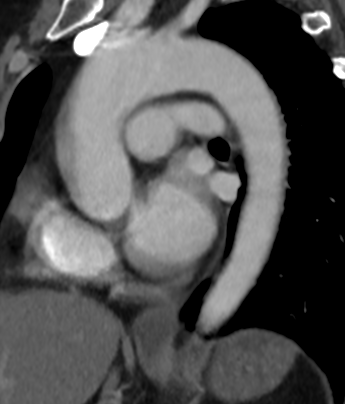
CT angiogram, oblique sagittal view along the aortic arch.
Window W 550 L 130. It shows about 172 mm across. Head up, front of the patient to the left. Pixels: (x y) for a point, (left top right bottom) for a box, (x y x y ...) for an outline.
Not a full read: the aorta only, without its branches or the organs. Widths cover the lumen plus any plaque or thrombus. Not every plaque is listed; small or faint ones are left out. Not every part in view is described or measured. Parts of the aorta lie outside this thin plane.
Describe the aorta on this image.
Aorta from the ascending part to the descending thoracic part outline (139 28 200 38 235 53 260 76 281 127 284 173 267 252 235 308 206 333 200 330 201 312 232 257 250 192 241 134 219 101 202 90 173 90 126 110 118 134 131 166 130 187 70 187 61 180 56 124 86 56 104 36): borderline in width in the ascending part, below aneurysm size; no dissection or stenosis, up to about 36 mm wide on this picture. Non-calcified plaque or thrombus: outline (63 111 67 111 70 116 70 145 73 147 70 154 73 159 71 162 73 164 72 180 76 181 77 187 70 187 65 180 62 180 65 174 59 169 59 146 56 139 59 133 56 124).